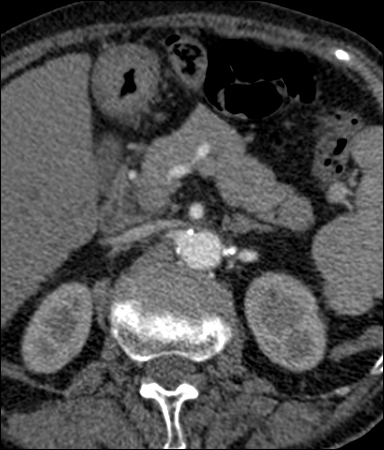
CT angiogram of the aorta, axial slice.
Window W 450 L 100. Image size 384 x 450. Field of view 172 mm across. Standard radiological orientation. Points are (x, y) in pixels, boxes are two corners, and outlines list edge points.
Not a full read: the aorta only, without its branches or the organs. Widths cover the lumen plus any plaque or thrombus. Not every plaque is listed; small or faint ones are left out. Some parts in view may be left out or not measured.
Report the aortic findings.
Aorta (177, 230)-(224, 267): single lumen, without aneurysm or stenosis, short axis about 16 mm (oblique cut). Calcified plaque: (190, 232), along the right anterior wall.